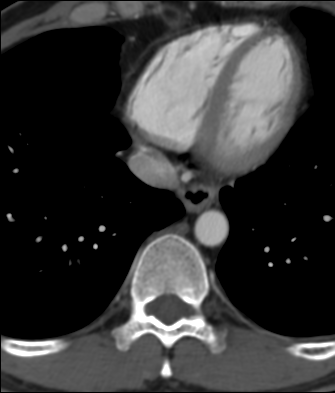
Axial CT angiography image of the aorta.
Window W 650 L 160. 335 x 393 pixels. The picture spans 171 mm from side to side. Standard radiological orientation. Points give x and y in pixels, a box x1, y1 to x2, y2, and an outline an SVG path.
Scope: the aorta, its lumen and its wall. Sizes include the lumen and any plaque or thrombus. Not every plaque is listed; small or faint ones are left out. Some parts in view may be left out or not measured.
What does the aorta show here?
Aorta: x1=197 y1=212 x2=226 y2=244
- finding: unremarkable
- size: 17 x 15 mm